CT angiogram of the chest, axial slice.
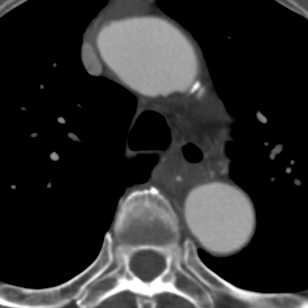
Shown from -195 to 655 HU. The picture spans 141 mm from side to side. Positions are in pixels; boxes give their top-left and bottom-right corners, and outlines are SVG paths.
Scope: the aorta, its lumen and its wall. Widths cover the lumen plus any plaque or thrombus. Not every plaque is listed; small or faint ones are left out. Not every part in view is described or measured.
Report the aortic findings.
Ascending aorta x1=97 y1=16 x2=203 y2=96: single lumen, without dissection or stenosis; this cut does not show the true width, about 33 mm wide, cut at a slant. Lumen: near 340 HU. Calcified plaque: (x=196, y=86), on the left posterior side.
Descending thoracic aorta x1=184 y1=182 x2=253 y2=253: mildly dilated, 34 x 30 mm.